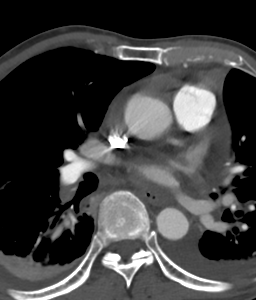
CT angiography of the chest, axial slice.
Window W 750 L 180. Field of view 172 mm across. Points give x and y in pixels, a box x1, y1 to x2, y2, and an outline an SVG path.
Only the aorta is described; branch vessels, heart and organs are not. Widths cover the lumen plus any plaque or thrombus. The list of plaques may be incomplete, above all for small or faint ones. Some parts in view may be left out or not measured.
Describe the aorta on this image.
[{"segment": "ascending aorta", "location": "x1=125 y1=96 x2=170 y2=137", "finding": "not aneurysmal, dissected or narrowed", "size": "diameter about 29 mm"},
{"segment": "descending thoracic aorta", "location": "x1=158 y1=209 x2=187 y2=237", "finding": "normal", "size": "21 x 19 mm"}]